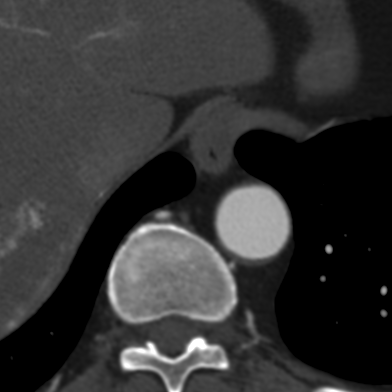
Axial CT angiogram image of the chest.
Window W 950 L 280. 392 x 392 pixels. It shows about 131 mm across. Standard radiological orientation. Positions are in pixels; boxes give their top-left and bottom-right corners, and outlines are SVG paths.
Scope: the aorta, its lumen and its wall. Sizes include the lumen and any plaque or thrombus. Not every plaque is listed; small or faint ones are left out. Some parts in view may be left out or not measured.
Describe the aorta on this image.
Descending thoracic aorta: x1=217 y1=185 x2=290 y2=262
- finding: no aneurysm, dissection or stenosis
- size: about 25 mm across